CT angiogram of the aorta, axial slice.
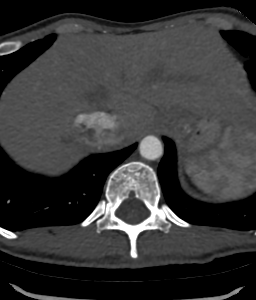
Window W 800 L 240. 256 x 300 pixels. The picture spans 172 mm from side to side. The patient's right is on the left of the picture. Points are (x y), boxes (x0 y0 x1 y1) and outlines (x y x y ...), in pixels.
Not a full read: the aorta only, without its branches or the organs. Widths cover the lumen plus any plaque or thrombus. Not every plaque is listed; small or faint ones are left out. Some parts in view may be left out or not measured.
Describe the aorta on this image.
Aorta outline (147 136 155 137 161 145 161 154 154 159 146 158 140 152 141 141): normal, diameter about 16 mm. Patent lumen: about 390 HU.